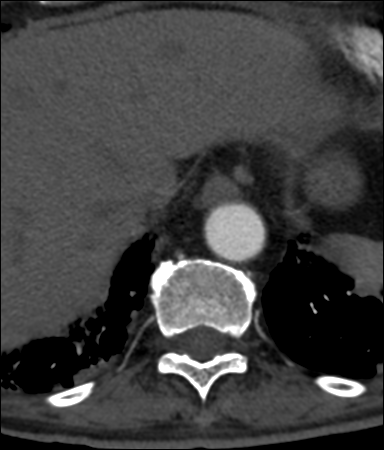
CT angiography of the aorta, axial slice.
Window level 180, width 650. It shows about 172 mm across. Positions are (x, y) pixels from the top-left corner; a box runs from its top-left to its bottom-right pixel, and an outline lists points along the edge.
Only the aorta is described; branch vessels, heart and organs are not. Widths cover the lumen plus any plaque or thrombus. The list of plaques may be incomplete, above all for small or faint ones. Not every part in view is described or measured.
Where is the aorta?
(207, 206)-(261, 258).
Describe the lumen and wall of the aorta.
Patent lumen: about 310 HU.
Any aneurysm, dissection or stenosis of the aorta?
Not aneurysmal, dissected or narrowed.
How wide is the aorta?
Diameter about 24 mm.